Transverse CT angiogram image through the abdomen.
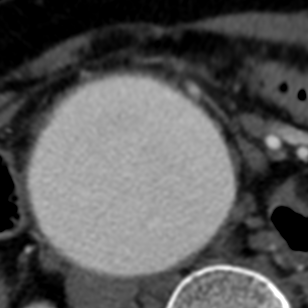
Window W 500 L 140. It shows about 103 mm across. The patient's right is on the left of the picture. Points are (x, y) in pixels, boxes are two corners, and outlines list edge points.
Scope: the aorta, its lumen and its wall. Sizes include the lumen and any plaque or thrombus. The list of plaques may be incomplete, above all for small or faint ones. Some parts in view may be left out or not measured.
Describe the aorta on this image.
[{"segment": "abdominal aorta", "location": "(27, 75)-(237, 277)", "finding": "aneurysmal dilatation", "size": "measuring 70 by 68 mm", "lumen": "about 210 HU"}]